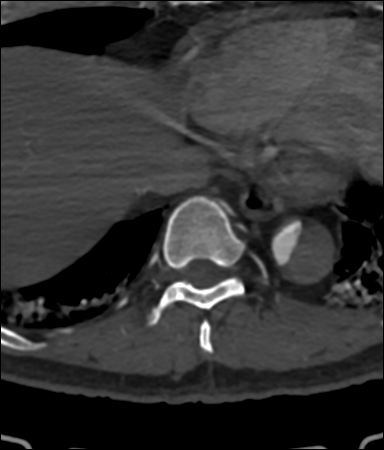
Transverse CT angiogram image through the chest.
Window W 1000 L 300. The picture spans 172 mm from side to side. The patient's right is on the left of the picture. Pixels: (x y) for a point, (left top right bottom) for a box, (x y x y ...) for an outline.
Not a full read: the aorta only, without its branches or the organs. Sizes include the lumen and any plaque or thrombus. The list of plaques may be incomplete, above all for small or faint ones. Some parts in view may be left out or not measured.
Findings:
Descending aorta (273 222 336 282): dissection, measuring 29 by 27 mm. True lumen: outline (293 222 300 222 299 233 285 262 278 264 273 251 273 239), along the right anterior wall, about 410 HU. False lumen: outline (302 222 321 225 336 244 333 268 322 279 314 282 294 281 280 268 294 248), about 70 HU.
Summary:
Dissection of the descending aorta.